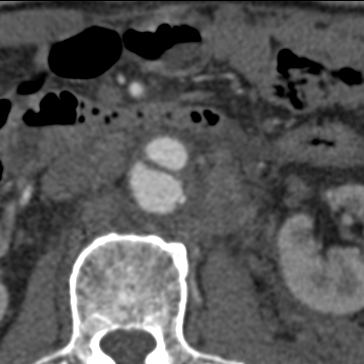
Axial CT angiography image of the abdomen.
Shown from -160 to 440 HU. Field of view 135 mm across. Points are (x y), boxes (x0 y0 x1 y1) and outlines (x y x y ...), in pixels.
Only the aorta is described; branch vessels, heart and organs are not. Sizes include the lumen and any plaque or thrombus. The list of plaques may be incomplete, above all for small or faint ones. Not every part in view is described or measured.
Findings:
Abdominal aorta (127 137 197 211): dissection, with two lumens, diameter about 27 mm. True lumen: (167 152), along the anterior wall. False lumen: outline (137 164 144 165 147 170 168 174 179 182 182 192 175 197 171 211 148 211 140 205 131 185 131 172), along the right posterior wall, near 250 HU. Non-calcified plaque or thrombus: (188 177), along the left wall, near 50 HU.
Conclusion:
Dissection of the abdominal aorta.